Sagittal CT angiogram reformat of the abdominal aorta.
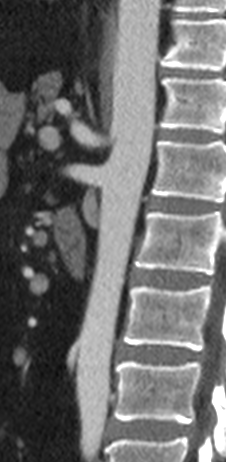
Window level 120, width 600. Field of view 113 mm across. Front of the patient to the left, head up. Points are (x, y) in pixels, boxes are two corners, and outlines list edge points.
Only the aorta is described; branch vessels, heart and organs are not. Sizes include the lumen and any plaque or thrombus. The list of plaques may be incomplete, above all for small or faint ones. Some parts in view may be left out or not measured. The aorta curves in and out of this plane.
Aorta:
Aorta from the descending thoracic part to the abdominal part outline (121, 0) (159, 0) (152, 72) (152, 131) (112, 325) (104, 418) (82, 418) (78, 362) (86, 312) (97, 273) (104, 195) (102, 187) (94, 183) (92, 171) (108, 163) (116, 143) (112, 136) (113, 79): normal, up to about 21 mm wide on this picture.
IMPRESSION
Normal aorta here.